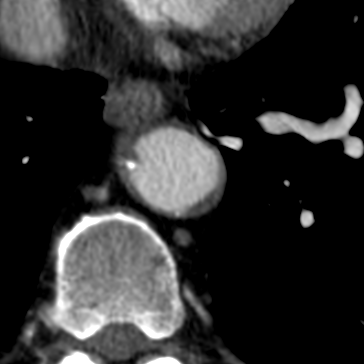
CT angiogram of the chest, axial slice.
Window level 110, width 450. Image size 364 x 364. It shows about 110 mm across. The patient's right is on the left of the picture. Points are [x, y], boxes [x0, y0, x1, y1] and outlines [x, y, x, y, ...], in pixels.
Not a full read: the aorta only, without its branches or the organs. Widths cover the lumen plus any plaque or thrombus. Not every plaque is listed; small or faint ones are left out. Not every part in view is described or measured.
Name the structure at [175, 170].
Patent lumen of the descending aorta.
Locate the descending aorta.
Outline [157, 122, 188, 126, 222, 164, 218, 196, 191, 214, 170, 216, 133, 190, 119, 171, 123, 140, 132, 131].
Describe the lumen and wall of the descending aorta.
Patent lumen: [175, 170]. Non-calcified plaque or thrombus: outline [157, 122, 163, 126, 142, 136, 134, 146, 139, 159, 134, 162, 127, 158, 121, 164, 119, 149, 123, 141, 138, 128], on the right anterior side; [177, 126], on the anterior side; outline [218, 181, 222, 183, 218, 195, 208, 205, 188, 214, 186, 207, 202, 199], on the left posterior side. Calcified plaque: [131, 165], on the right side.
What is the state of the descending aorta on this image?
Single lumen, without aneurysm or stenosis.
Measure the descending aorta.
About 26 mm wide, cut at a slant.